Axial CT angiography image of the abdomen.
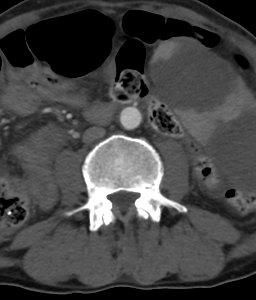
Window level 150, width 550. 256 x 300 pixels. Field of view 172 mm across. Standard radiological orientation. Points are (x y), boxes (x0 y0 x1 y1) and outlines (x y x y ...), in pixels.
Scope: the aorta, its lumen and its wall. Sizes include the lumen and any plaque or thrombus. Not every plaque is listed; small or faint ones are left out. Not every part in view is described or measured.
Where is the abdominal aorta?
Outline (127 107 134 107 140 114 138 124 132 128 126 128 120 120 122 111).
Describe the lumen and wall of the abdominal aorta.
Lumen: about 250 HU.
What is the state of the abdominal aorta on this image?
Not aneurysmal, dissected or narrowed.
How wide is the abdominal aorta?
About 14 mm across.